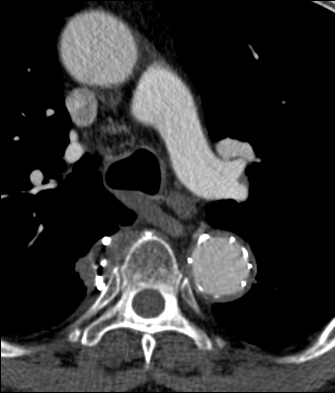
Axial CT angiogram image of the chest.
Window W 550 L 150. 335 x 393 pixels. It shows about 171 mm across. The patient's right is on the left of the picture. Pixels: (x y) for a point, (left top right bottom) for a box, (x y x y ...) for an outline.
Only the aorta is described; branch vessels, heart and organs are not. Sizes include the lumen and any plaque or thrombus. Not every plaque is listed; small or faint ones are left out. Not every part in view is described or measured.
FINDINGS
Ascending aorta outline (92 12 103 12 121 22 133 38 134 63 130 72 120 82 108 84 82 82 68 70 64 63 62 40 67 26 77 16): borderline calibre; not dissected or narrowed, diameter about 38 mm.
Descending thoracic aorta outline (212 237 228 238 240 246 240 254 245 261 247 275 240 280 239 288 235 292 220 295 205 292 203 286 195 278 193 251 199 244): no aneurysm, dissection or stenosis, about 29 mm across. Very bright spots ring the wall: stent struts or dense calcium.
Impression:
Borderline calibre of the ascending aorta.